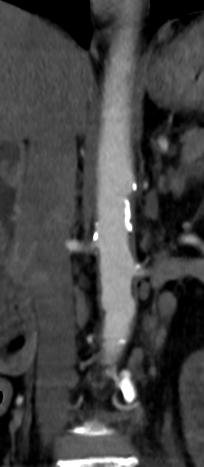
CT angiogram of the abdomen, coronal view.
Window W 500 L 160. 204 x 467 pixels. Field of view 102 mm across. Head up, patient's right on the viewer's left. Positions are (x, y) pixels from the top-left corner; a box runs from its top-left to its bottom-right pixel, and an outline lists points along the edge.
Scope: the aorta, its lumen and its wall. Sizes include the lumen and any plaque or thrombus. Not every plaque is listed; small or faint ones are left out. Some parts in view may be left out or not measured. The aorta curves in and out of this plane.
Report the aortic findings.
Aorta from the diaphragm to the abdominal part: outline (122, 50) (127, 50) (122, 59) (130, 66) (122, 80) (124, 106) (128, 107) (124, 138) (136, 185) (126, 195) (131, 210) (130, 252) (140, 271) (132, 281) (126, 343) (108, 351) (107, 311) (100, 299) (99, 258) (92, 237) (100, 219) (99, 150) (105, 93) (113, 58)
- finding: single lumen, without aneurysm or stenosis
- size: only partly in this plane
- non-calcified plaque or thrombus: (129, 239), near 80 HU
- wall calcification: (95, 236); (127, 212); (134, 186)